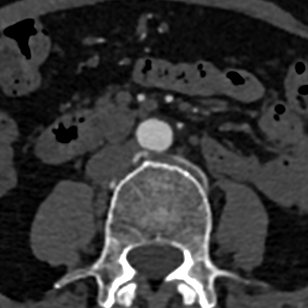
CT angiogram of the abdomen, axial slice.
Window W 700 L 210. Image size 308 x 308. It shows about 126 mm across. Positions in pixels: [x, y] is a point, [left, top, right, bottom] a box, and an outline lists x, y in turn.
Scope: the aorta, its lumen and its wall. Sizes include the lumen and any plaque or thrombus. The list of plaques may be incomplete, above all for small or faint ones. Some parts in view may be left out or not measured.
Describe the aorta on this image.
Abdominal aorta: [138, 120, 170, 148]
- finding: no aneurysm, dissection or stenosis
- size: 14 x 12 mm
- patent lumen: near 330 HU